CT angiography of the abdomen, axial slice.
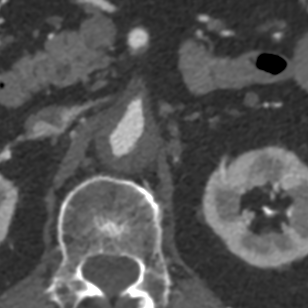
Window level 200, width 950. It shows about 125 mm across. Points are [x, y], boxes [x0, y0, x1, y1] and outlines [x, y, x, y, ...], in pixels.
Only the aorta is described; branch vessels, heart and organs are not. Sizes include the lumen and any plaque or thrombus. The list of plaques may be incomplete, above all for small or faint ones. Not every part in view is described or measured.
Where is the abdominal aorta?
[97, 101, 161, 171].
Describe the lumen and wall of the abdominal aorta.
Lumen: outline [132, 101, 141, 106, 142, 131, 133, 147, 127, 153, 117, 156, 112, 152, 111, 134], taking 30% of the vessel's area. Wall thickening: [149, 144], around most of the circumference, near 60 HU.
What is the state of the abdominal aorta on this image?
Non-enhancing wall thickening beside a narrowed lumen.
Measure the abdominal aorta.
Measuring 28 by 26 mm.